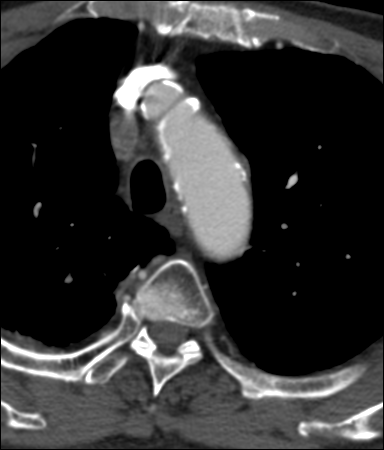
Transverse CT angiography image through the upper chest.
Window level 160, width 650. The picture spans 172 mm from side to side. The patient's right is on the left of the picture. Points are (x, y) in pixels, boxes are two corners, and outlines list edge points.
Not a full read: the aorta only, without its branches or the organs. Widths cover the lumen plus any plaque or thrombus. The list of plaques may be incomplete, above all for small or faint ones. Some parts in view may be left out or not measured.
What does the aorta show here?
Aortic arch outline (169, 95) (176, 95) (185, 102) (197, 101) (200, 104) (198, 114) (212, 125) (218, 134) (225, 136) (230, 152) (246, 172) (248, 230) (239, 252) (214, 255) (198, 240) (189, 219) (182, 214) (174, 191) (171, 170) (164, 164) (164, 151) (158, 131) (146, 122) (146, 115): not aneurysmal, dissected or narrowed, cut lengthwise, about 32 mm wide. Wall calcification: (162, 125); (167, 156); (176, 186); (184, 209); (194, 101); (237, 165).